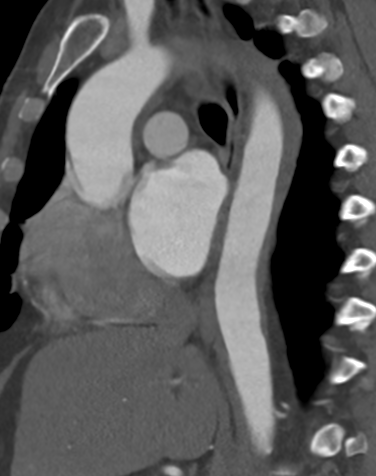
Oblique sagittal (candy-cane) CT angiography reformat of the thoracic aorta.
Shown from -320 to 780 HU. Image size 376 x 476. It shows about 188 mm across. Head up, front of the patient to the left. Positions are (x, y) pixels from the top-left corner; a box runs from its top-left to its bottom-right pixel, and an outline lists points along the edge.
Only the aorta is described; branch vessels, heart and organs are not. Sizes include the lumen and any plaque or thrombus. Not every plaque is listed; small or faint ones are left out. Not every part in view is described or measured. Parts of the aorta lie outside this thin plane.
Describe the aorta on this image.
Aorta from the ascending part to the arch: outline (136, 31) (145, 31) (152, 42) (182, 37) (246, 47) (236, 50) (274, 61) (278, 70) (274, 72) (287, 86) (249, 95) (251, 86) (241, 79) (247, 74) (235, 68) (169, 72) (133, 121) (132, 165) (72, 165) (67, 123) (73, 102) (92, 75) (130, 49) (131, 34)
- finding: not aneurysmal, dissected or narrowed
- size: greatest width here about 32 mm
- contrast-filled lumen: (103, 117), near 440 HU
- non-calcified wall material: outline (170, 37) (172, 44) (199, 44) (200, 38) (206, 44) (247, 53) (250, 59) (262, 56) (274, 61) (272, 69) (284, 86) (250, 95) (251, 86) (243, 79) (247, 74) (235, 68) (170, 72) (169, 55) (158, 44), about 70 HU
Descending thoracic aorta: outline (284, 87) (297, 117) (299, 151) (267, 243) (260, 286) (277, 416) (269, 461) (240, 464) (236, 415) (213, 347) (214, 282) (207, 271) (243, 164) (239, 145) (249, 96)
- finding: non-enhancing thickening of the wall
- size: greatest width here about 27 mm
- contrast-filled lumen: outline (260, 93) (269, 96) (276, 107) (282, 130) (282, 152) (272, 208) (255, 268) (259, 326) (269, 359) (274, 410) (267, 452) (255, 444) (244, 415) (244, 405) (217, 319) (214, 291) (231, 203) (251, 132) (255, 99)
- wall thickening: outline (224, 221) (227, 222) (226, 232) (216, 279) (213, 281) (208, 276) (210, 273) (208, 270) (216, 257) (212, 248) (217, 240) (220, 225); outline (213, 305) (243, 405) (243, 415) (254, 444) (266, 453) (266, 461) (237, 462) (240, 457) (235, 453) (239, 449) (240, 436) (214, 347); outline (284, 88) (297, 117) (299, 142) (283, 202) (279, 205) (267, 243) (267, 256) (262, 264) (262, 294) (258, 297) (256, 268) (270, 222) (283, 152) (280, 115) (267, 93)